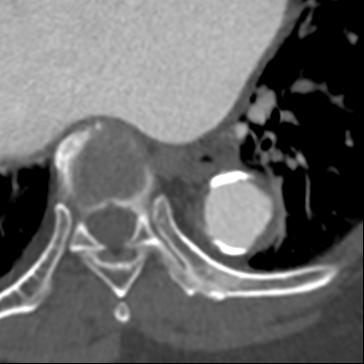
Axial CT angiogram image of the chest.
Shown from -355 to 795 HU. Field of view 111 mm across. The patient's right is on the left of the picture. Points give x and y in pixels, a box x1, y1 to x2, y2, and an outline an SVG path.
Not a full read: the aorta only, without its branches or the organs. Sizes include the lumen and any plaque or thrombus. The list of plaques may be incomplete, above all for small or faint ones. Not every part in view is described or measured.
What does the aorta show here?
Descending thoracic aorta x1=204 y1=173 x2=275 y2=255: no aneurysm, dissection or stenosis, measuring 25 by 22 mm. Lumen: (x=237, y=213), about 470 HU. Wall calcification: (x=217, y=180), along the anterior wall; (x=231, y=251), on the right posterior side.